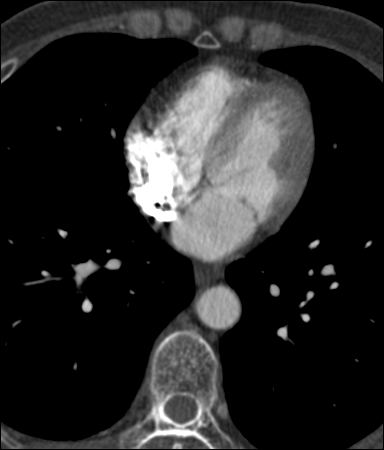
Axial CT angiography image of the chest.
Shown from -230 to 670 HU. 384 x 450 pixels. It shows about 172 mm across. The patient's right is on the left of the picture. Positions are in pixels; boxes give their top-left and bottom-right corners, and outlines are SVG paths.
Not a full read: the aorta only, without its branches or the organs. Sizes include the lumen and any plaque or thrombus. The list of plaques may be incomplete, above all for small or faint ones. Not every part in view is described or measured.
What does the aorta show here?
Descending aorta x1=198 y1=287 x2=237 y2=327: not aneurysmal, dissected or narrowed, diameter about 18 mm.